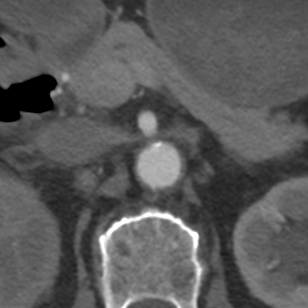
Transverse CT angiography image through the aorta.
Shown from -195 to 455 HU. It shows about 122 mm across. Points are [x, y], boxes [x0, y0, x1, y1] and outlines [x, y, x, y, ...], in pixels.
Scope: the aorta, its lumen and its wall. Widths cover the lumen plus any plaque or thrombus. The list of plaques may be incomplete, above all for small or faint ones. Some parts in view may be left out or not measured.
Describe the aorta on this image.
Aorta: [136, 141, 184, 189]
- finding: no aneurysm, dissection or stenosis
- size: 20 x 19 mm
- calcified plaque: [157, 145], along the anterior wall